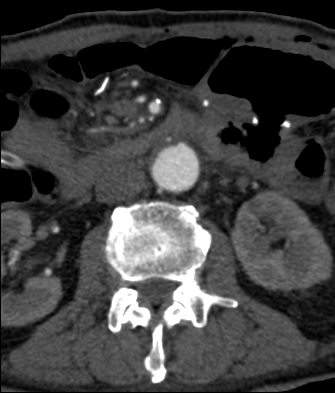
Transverse CT angiography image through the abdomen.
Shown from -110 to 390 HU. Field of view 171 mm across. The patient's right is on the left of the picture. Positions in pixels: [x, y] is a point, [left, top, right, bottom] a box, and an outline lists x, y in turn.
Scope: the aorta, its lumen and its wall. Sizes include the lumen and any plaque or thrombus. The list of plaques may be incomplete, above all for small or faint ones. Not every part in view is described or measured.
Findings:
Abdominal aorta [148, 139, 201, 193]: mildly dilated, about 28 mm across. Non-calcified plaque or thrombus: outline [162, 143, 166, 143, 167, 146, 156, 154, 154, 161, 149, 165, 152, 152], on the right anterior side.
IMPRESSION
Mild dilatation of the abdominal aorta. Atherosclerosis, with non-calcified plaque or thrombus.